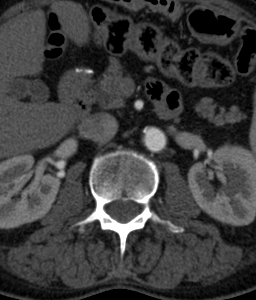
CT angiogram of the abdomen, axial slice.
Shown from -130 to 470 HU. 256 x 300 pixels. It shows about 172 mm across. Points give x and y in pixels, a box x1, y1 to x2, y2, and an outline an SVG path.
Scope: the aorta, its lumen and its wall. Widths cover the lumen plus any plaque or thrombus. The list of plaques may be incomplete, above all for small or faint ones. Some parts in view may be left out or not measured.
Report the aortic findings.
Abdominal aorta: x1=141 y1=126 x2=165 y2=152
- finding: not aneurysmal, dissected or narrowed
- size: 19 x 16 mm
- lumen: about 280 HU